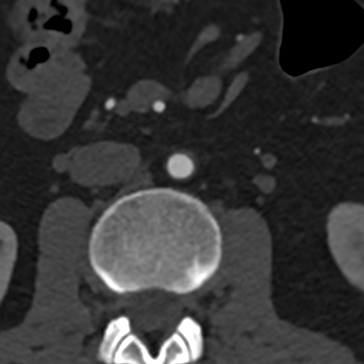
Axial CT angiography image of the abdomen.
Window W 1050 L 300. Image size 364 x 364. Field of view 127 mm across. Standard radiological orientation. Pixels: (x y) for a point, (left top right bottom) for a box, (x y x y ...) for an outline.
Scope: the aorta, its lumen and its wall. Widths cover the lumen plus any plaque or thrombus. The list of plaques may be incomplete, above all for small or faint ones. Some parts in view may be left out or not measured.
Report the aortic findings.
Abdominal aorta: (169 156 191 176)
- finding: normal
- size: measuring 9 by 7 mm
- contrast-filled lumen: near 470 HU